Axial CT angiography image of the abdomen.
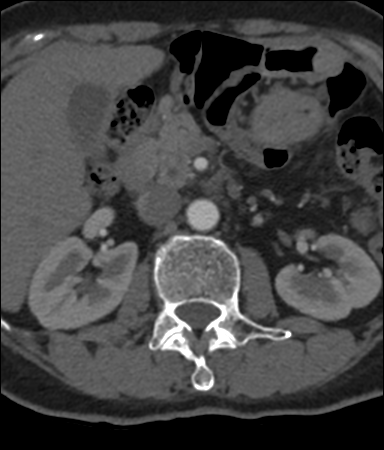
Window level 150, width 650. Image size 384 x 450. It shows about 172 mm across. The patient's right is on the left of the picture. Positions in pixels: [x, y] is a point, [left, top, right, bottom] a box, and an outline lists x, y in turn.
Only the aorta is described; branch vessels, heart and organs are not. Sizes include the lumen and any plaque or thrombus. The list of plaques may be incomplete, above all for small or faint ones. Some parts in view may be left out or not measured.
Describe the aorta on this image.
Abdominal aorta [189, 201, 216, 228]: no aneurysm, dissection or stenosis, diameter about 13 mm.